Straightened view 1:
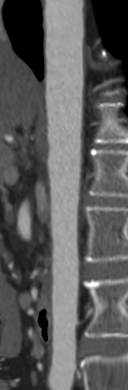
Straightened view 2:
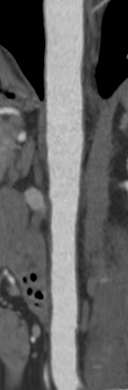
Straightened (curved planar) CT angiography reformats of the aorta in two planes at right angles.
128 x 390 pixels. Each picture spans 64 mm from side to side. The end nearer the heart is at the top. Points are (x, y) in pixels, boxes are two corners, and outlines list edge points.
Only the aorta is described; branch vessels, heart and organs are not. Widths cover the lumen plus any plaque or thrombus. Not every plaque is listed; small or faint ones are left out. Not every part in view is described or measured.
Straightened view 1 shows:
[{"segment": "aorta from the descending thoracic part to the abdominal part", "location": "outline (46, 0) (82, 0) (83, 80) (76, 207) (77, 285) (80, 292) (74, 326) (75, 371) (69, 389) (58, 389) (49, 377) (53, 318) (52, 301) (47, 296) (55, 285) (45, 99)", "finding": "single lumen, without aneurysm or stenosis", "size": "up to about 18 mm wide on this picture"}]
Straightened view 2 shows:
[{"segment": "aorta from the descending thoracic part to the abdominal part", "location": "outline (45, 0) (83, 0) (83, 67) (80, 70) (83, 138) (74, 223) (74, 277) (79, 286) (80, 301) (76, 304) (77, 325) (74, 330) (77, 380) (71, 389) (58, 389) (52, 376) (50, 329) (53, 307) (49, 288) (52, 284) (53, 241) (46, 139)", "finding": "no aneurysm, dissection or stenosis", "size": "up to about 19 mm wide on this picture"}]
IMPRESSION
No aneurysm, dissection or stenosis here.